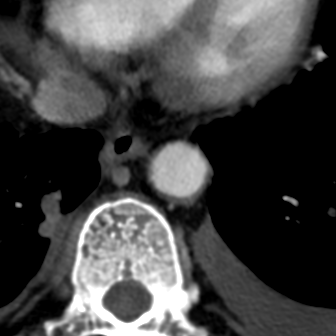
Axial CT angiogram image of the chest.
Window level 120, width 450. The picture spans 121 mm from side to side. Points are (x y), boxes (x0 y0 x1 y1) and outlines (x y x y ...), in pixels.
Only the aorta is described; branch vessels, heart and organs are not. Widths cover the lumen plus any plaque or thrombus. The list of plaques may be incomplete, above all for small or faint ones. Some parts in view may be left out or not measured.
Findings:
Descending aorta (154 144 203 195): not aneurysmal, dissected or narrowed, measuring 19 by 18 mm.
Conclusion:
No aneurysm, dissection or stenosis here.